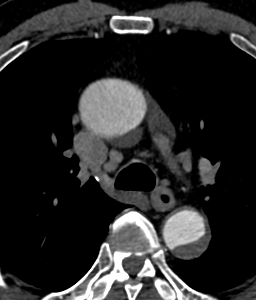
CT angiogram of the chest, axial slice.
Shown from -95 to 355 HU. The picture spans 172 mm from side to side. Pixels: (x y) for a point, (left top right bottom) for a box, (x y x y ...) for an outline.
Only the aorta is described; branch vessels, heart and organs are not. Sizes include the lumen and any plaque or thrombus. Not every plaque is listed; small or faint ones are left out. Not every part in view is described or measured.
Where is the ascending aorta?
(80 79 145 137).
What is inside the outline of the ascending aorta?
Patent lumen: about 180 HU.
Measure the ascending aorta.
About 42 mm across.
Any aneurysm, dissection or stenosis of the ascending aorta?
Mildly dilated; no dissection or stenosis.
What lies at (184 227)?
Patent lumen of the descending aorta.
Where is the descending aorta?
(162 204 209 257).
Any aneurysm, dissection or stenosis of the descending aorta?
Non-enhancing thickening of the wall.
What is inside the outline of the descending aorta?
Patent lumen: outline (184 210 195 212 202 218 204 232 195 240 178 244 170 248 164 238 164 226 170 217), 55% of the cross-section. Wall thickening: outline (188 204 192 204 203 210 209 220 209 237 201 253 193 257 182 257 177 255 172 249 175 246 197 240 205 232 203 218 197 212 179 209), on the left posterior side, near 40 HU.
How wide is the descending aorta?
36 x 32 mm.